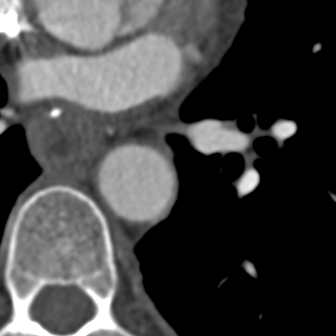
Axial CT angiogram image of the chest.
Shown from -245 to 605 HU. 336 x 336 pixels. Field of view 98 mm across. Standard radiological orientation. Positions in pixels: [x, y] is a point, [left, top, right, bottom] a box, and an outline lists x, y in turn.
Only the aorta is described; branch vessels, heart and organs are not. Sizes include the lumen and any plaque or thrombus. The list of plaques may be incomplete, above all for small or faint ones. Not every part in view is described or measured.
Aorta:
Descending thoracic aorta [102, 146, 172, 219]: single lumen, without aneurysm or stenosis, about 21 mm across.
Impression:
No aneurysm, dissection or stenosis here.